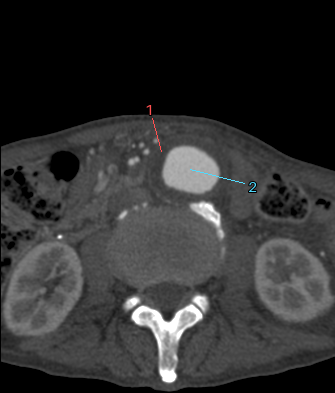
CT angiogram of the abdomen, axial slice.
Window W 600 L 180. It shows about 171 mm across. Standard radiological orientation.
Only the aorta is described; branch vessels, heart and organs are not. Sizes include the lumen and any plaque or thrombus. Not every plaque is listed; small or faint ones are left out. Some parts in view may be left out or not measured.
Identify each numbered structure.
1. Non-calcified wall material in the abdominal aorta.
2. Lumen of the abdominal aorta.
Aneurysm of the abdominal aorta. Non-calcified plaque or thrombus.